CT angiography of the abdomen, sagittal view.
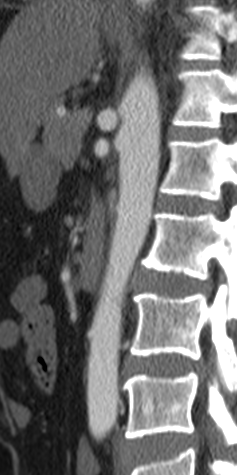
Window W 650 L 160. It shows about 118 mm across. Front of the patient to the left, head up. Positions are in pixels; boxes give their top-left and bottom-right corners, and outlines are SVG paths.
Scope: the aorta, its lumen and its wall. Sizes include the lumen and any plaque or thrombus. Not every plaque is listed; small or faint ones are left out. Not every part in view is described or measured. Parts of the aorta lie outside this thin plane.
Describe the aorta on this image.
Aorta from the diaphragm to the abdominal part outline M136 75L150 77L156 92L158 165L147 231L129 271L119 305L115 421L109 431H92L87 393L92 345L90 330L108 273L121 194L120 153L114 140L120 128L117 122L122 120L113 119V112L120 106Z: no aneurysm, dissection or stenosis, greatest width here about 19 mm.